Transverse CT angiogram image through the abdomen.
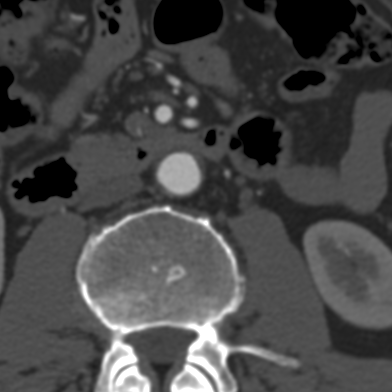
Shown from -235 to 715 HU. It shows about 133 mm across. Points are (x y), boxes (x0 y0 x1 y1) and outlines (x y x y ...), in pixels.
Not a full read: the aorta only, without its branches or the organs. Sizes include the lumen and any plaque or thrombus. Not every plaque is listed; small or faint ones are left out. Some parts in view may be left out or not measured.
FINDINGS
Abdominal aorta (152 150 208 197): not aneurysmal, dissected or narrowed, about 15 mm wide, cut at a slant. Patent lumen: outline (172 152 188 152 200 170 200 183 186 195 170 193 156 178 160 162), about 400 HU. Non-calcified plaque or thrombus: (203 165), along the left anterior wall.
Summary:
No aneurysm, dissection or stenosis here. Atherosclerosis, with non-calcified plaque or thrombus.